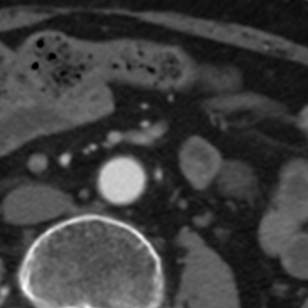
Axial CT angiography image of the abdomen.
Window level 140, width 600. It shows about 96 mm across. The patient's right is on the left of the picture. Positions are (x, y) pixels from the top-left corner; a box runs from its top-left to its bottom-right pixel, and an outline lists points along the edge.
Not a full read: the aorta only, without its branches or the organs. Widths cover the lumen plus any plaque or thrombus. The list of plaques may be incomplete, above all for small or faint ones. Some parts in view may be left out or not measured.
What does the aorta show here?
Abdominal aorta: (100, 158)-(143, 202)
- finding: not aneurysmal, dissected or narrowed
- size: about 14 mm across
- contrast-filled lumen: about 310 HU